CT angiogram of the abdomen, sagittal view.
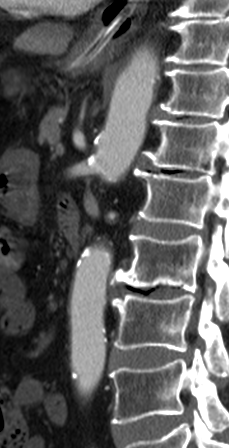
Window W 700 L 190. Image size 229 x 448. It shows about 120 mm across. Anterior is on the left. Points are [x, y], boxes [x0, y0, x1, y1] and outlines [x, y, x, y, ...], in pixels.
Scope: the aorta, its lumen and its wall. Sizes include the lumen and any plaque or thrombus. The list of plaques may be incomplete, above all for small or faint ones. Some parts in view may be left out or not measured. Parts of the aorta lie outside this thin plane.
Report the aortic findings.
Aorta: outline [147, 37, 162, 40, 156, 42, 164, 54, 162, 78, 156, 85, 159, 92, 147, 110, 150, 132, 120, 179, 99, 181, 97, 174, 81, 171, 87, 147, 104, 122, 113, 80, 124, 68, 125, 55]
- finding: single lumen, without aneurysm or stenosis
- size: up to about 24 mm wide on this picture
- lumen: outline [140, 50, 148, 51, 155, 60, 157, 74, 145, 114, 141, 143, 129, 165, 113, 181, 98, 172, 82, 172, 83, 164, 90, 164, 95, 159, 117, 79], about 290 HU
- non-calcified plaque or thrombus: [92, 149]; [147, 132]; outline [147, 37, 155, 37, 156, 42, 160, 44, 161, 52, 164, 54, 160, 73, 162, 78, 158, 84, 155, 83, 155, 79, 159, 76, 156, 72, 156, 60, 147, 49, 137, 51, 128, 65, 124, 66, 126, 55, 132, 53, 140, 43, 144, 42, 142, 39]
- wall calcification: [91, 159]; [96, 140]
Abdominal aorta: [68, 238, 118, 392]
- finding: no aneurysm, dissection or stenosis
- size: up to about 21 mm wide on this picture
- non-calcified plaque or thrombus: [71, 282]; [105, 243]
- wall calcification: [74, 375]; [86, 252]; [103, 330]